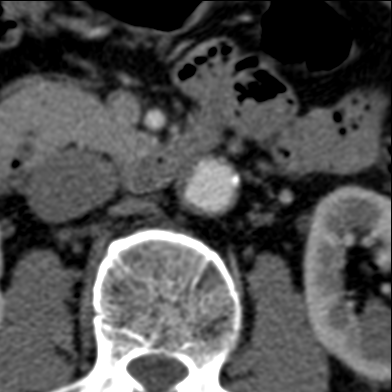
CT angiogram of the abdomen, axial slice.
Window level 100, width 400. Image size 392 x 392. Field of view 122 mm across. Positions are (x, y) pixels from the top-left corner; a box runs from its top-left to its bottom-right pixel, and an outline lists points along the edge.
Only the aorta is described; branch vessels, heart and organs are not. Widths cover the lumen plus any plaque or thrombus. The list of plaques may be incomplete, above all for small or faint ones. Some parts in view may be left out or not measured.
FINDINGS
Abdominal aorta (186, 161)-(237, 209): not aneurysmal, dissected or narrowed, measuring 17 by 15 mm. Patent lumen: about 180 HU.
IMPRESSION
No aneurysm, dissection or stenosis here.